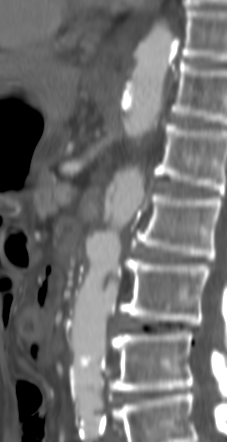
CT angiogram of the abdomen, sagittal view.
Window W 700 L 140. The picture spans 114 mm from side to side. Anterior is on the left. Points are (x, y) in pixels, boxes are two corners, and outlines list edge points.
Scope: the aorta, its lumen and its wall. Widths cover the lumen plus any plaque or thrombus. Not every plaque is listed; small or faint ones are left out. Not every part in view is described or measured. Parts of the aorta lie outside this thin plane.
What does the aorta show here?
Aorta from the diaphragm to the abdominal part: (65, 19)-(178, 421)
- finding: non-enhancing wall thickening beside a narrowed lumen
- size: greatest width here about 27 mm
- contrast-filled lumen: outline (107, 231) (115, 232) (119, 253) (101, 288) (105, 292) (113, 281) (116, 294) (97, 359) (101, 407) (94, 421) (85, 421) (78, 414) (81, 377) (73, 371) (71, 323) (75, 294) (89, 283) (86, 242); outline (131, 170) (136, 170) (141, 179) (143, 195) (132, 216) (122, 225) (115, 224) (113, 214) (106, 213) (106, 200) (113, 201) (113, 194) (109, 197) (107, 194) (110, 186) (114, 191) (117, 189) (117, 175); outline (157, 26) (161, 26) (171, 34) (166, 57) (167, 66) (160, 90) (160, 105) (156, 115) (152, 118) (151, 125) (141, 133) (134, 134) (132, 133) (133, 126) (126, 119) (129, 116) (128, 110) (132, 106) (132, 79) (137, 66) (136, 52) (141, 42) (144, 42)
- wall thickening: (109, 225); (130, 65); (137, 148)
- calcified plaque: (72, 373); (72, 382); (84, 358); (103, 364); (127, 101); (174, 48)